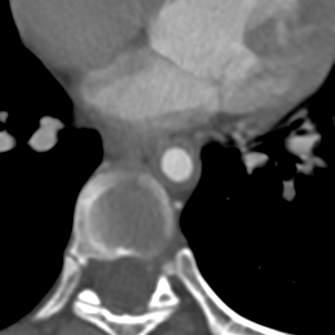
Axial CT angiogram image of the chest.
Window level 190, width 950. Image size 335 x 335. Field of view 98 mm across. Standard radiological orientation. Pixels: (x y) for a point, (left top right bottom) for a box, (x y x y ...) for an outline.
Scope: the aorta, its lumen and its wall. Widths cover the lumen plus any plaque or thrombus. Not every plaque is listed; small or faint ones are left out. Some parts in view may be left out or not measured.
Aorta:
Descending thoracic aorta outline (167 150 184 150 189 155 191 172 183 179 171 179 163 172 163 154): not aneurysmal, dissected or narrowed, diameter about 9 mm.
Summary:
No aneurysm, dissection or stenosis here.